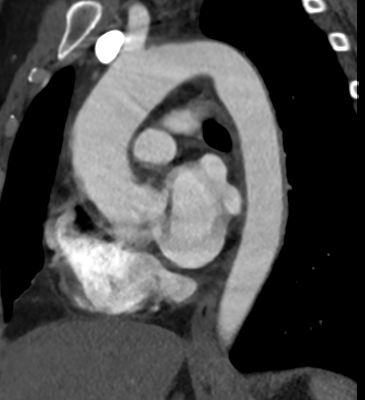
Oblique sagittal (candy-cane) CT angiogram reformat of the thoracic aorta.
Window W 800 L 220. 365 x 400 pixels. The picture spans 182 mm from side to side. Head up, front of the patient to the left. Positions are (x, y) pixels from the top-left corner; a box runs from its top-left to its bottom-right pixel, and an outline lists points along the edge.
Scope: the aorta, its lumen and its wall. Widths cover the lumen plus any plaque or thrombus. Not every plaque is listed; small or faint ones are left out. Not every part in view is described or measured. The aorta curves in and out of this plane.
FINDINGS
Aorta from the ascending part to the descending thoracic part outline (129, 37) (145, 39) (147, 48) (223, 44) (250, 65) (268, 101) (282, 181) (279, 239) (229, 341) (219, 333) (219, 309) (243, 239) (247, 185) (240, 134) (212, 76) (182, 80) (137, 125) (126, 157) (141, 188) (82, 188) (74, 174) (77, 115): not aneurysmal, dissected or narrowed, up to about 31 mm wide on this picture.
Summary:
No aneurysm, dissection or stenosis here.